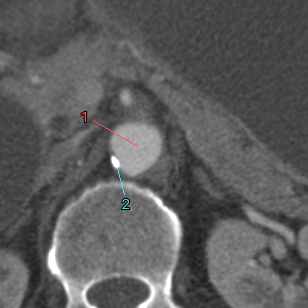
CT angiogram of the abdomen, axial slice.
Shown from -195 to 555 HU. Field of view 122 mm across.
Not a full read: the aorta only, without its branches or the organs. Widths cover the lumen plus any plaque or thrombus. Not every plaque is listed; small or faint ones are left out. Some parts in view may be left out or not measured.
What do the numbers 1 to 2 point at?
1. Contrast-filled lumen of the abdominal aorta.
2. Wall calcification in the abdominal aorta.
No aneurysm, dissection or stenosis here. Atherosclerosis, with calcified and non-calcified wall material.